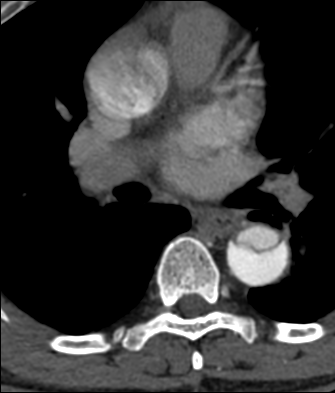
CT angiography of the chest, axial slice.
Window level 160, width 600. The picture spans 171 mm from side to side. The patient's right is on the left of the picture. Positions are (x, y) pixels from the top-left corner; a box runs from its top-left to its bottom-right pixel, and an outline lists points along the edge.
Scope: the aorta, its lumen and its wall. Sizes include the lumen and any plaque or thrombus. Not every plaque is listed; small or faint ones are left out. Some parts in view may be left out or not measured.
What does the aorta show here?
Ascending aorta: (85, 22)-(171, 122)
- finding: dissection
- size: measuring 50 by 43 mm
- true lumen: outline (146, 48) (157, 51) (167, 62) (167, 84) (163, 93) (160, 91) (155, 75) (138, 57) (139, 53), on the left side
- false lumen: outline (118, 51) (126, 58) (123, 63) (137, 75) (143, 65) (149, 70) (142, 73) (147, 82) (155, 77) (159, 88) (156, 94) (161, 95) (153, 98) (156, 103) (148, 113) (131, 117) (126, 122) (94, 102) (88, 76) (102, 60) (108, 59) (113, 63) (111, 57), on the right posterior side, about 230 HU
- non-calcified wall material: (88, 91), along the right posterior wall; (130, 40), along the anterior wall
Descending thoracic aorta: (227, 225)-(287, 285)
- finding: dissection, with two lumens
- size: about 31 mm across
- true lumen: (261, 236), along the anterior wall
- false lumen: (254, 265), about 380 HU
Stanford type A dissection, since it involves the ascending aorta.